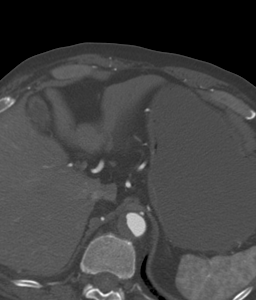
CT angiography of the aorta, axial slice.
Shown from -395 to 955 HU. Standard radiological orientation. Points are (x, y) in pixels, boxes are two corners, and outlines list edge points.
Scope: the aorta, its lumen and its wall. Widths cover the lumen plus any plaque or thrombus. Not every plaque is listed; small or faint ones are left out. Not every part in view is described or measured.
Aorta:
Aorta (120, 213)-(145, 237): non-enhancing wall thickening beside the lumen. Patent lumen: outline (129, 213) (137, 214) (144, 221) (144, 230) (139, 235) (135, 235) (129, 227) (130, 224) (127, 223) (127, 214), on the left anterior side, 60% of the cross-section. Wall thickening: (125, 229), on the right posterior side.
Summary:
Non-enhancing wall thickening of the aorta.